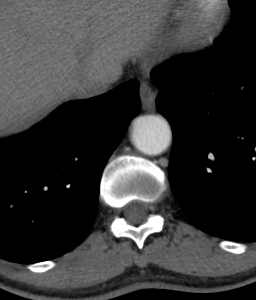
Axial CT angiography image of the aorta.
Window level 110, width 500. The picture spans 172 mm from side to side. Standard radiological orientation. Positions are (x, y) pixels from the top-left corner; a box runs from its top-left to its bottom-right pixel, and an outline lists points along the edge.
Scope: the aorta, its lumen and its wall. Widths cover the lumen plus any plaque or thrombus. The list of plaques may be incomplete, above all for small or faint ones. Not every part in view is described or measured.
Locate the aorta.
(133, 116)-(169, 153).
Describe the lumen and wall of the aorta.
Contrast-filled lumen: near 240 HU.
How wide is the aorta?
Diameter about 26 mm.
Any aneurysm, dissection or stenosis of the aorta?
Not aneurysmal, dissected or narrowed.